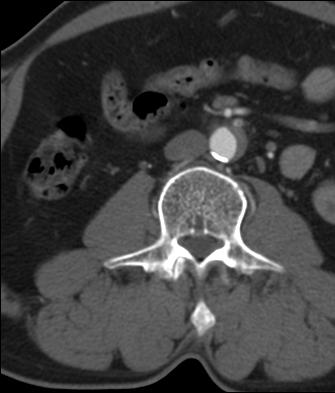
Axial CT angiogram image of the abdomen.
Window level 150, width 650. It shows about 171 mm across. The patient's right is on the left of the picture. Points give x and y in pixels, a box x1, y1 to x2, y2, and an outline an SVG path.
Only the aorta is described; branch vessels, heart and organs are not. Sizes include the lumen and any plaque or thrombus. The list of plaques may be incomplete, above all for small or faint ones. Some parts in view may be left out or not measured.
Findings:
Abdominal aorta x1=208 y1=124 x2=247 y2=161: non-enhancing wall thickening beside the lumen, 20 x 19 mm. Lumen: outline M223 127L235 139V151L230 158L212 150L210 146L212 135Z, 50% of the cross-section. Wall thickening: outline M226 124H233L240 128L247 137V147L237 159H231L236 151V139L224 126Z, along the left wall, near 70 HU. Wall calcification: (x=218, y=157), along the right posterior wall.
Conclusion:
Non-enhancing wall thickening of the abdominal aorta. Aortic wall calcification.